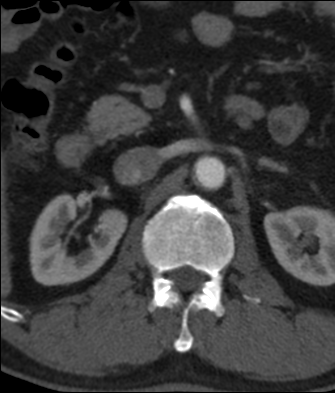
Transverse CT angiography image through the abdomen.
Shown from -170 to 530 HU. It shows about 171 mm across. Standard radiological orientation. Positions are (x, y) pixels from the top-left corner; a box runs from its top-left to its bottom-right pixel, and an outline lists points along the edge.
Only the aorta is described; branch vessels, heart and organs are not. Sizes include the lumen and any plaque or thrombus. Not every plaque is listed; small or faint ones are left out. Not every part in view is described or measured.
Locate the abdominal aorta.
(191, 153)-(226, 188).
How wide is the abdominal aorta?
About 18 mm across.
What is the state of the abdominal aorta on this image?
No aneurysm, dissection or stenosis.
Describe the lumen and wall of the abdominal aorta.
Lumen: outline (205, 157) (214, 157) (223, 165) (223, 180) (218, 186) (210, 188) (202, 185) (198, 180) (195, 165).